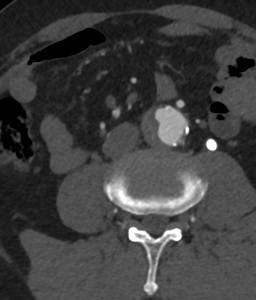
CT angiography of the abdomen, axial slice.
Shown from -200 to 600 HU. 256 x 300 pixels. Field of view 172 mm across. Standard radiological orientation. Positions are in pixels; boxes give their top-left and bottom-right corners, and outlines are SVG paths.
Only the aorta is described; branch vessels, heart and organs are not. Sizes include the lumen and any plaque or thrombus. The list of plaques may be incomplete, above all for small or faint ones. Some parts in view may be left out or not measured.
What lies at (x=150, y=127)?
Non-calcified wall material in the abdominal aorta.
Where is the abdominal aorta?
x1=142 y1=105 x2=188 y2=147.
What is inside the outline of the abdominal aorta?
True lumen: outline M170 106L179 112L187 123L178 140L172 144L166 143L160 138L158 133L160 123L155 114L158 109L165 108L167 110Z, along the left wall, near 320 HU. Non-calcified wall material: (x=150, y=127), on the right side. Wall calcification: (x=167, y=108), along the anterior wall; (x=187, y=129), along the left wall.
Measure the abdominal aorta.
Measuring 31 by 28 mm.
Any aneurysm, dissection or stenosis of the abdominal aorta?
Dissection.